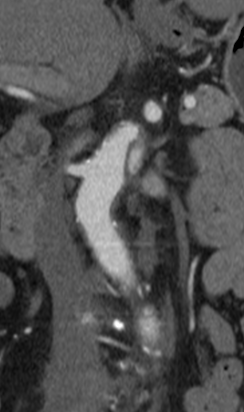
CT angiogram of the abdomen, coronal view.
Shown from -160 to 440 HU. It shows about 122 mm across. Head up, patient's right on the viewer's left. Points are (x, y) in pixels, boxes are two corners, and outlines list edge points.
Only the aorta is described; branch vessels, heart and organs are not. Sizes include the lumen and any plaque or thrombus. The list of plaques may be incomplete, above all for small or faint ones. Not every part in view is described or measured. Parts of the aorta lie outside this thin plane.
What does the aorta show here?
Abdominal aorta outline (123, 124) (137, 125) (141, 135) (129, 143) (128, 148) (138, 149) (140, 156) (137, 165) (124, 176) (102, 164) (94, 156) (102, 146) (102, 142): part of a dissection that this cut does not show well, cut off-center by this plane. True lumen: outline (125, 124) (136, 125) (138, 131) (136, 138) (128, 145) (123, 173) (119, 174) (96, 159) (94, 155) (107, 143) (105, 141) (109, 136), about 270 HU. False lumen: outline (136, 149) (139, 150) (140, 156) (137, 164) (130, 169) (131, 153), near 220 HU.
Abdominal aorta outline (89, 157) (124, 177) (124, 183) (110, 203) (109, 217) (117, 225) (114, 229) (131, 263) (134, 276) (129, 283) (106, 271) (89, 244) (76, 213) (75, 203) (84, 177) (71, 168): not aneurysmal, dissected or narrowed, up to about 18 mm wide on this picture.